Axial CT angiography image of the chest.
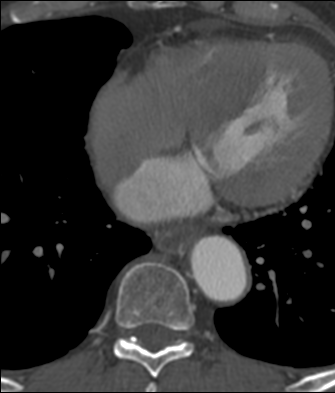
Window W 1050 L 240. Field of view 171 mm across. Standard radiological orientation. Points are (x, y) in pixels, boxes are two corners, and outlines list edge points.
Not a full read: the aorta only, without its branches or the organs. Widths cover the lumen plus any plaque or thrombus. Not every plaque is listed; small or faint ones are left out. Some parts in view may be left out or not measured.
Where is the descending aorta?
(193, 237)-(244, 299).
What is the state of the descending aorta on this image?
Single lumen, without aneurysm or stenosis.
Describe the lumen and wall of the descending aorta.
Patent lumen: near 390 HU.
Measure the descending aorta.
About 26 mm wide, cut at a slant.